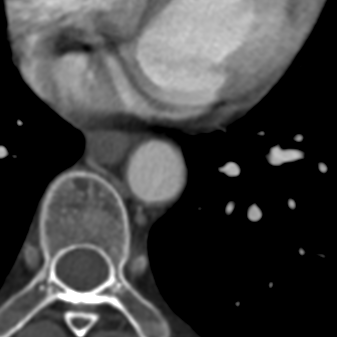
CT angiography of the chest, axial slice.
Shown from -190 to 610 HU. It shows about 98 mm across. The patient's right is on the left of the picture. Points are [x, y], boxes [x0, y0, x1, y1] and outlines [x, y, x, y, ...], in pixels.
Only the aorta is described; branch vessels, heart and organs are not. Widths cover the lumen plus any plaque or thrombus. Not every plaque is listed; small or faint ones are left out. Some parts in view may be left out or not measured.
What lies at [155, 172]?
Lumen of the descending aorta.
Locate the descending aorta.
Outline [148, 141, 167, 143, 181, 157, 183, 166, 179, 190, 160, 202, 141, 199, 127, 181, 129, 160].
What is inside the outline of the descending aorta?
Lumen: near 300 HU.
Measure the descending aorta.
Diameter about 17 mm.
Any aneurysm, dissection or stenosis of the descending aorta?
Normal.